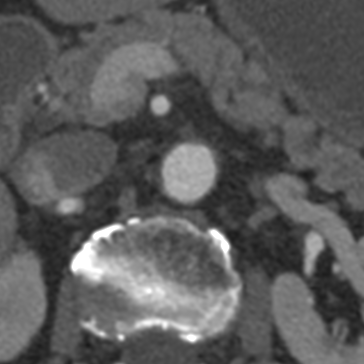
Axial CT angiogram image of the abdomen.
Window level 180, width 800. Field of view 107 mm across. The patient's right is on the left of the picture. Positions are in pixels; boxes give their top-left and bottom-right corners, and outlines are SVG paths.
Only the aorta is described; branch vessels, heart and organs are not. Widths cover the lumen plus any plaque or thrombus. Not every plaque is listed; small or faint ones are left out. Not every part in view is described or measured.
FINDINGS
Abdominal aorta x1=162 y1=145 x2=214 y2=201: single lumen, without aneurysm or stenosis, about 16 mm across. Contrast-filled lumen: near 310 HU.
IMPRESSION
No aneurysm, dissection or stenosis here.